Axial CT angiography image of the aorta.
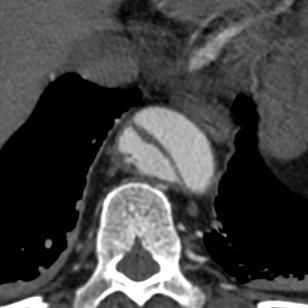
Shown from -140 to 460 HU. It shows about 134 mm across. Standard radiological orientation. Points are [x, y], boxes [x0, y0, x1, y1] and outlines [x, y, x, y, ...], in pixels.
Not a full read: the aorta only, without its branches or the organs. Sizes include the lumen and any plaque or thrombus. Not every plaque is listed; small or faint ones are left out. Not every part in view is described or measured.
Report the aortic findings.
Aorta: [119, 107, 212, 191]
- finding: dissection
- size: short axis about 30 mm (oblique cut)
- true lumen: [158, 162], along the right posterior wall, about 260 HU
- false lumen: [162, 117], on the anterior side; [198, 188], on the left posterior side; [204, 170], on the left posterior side